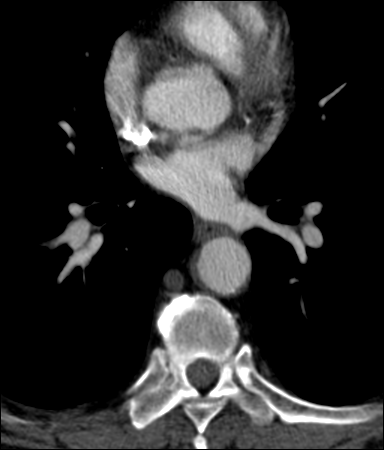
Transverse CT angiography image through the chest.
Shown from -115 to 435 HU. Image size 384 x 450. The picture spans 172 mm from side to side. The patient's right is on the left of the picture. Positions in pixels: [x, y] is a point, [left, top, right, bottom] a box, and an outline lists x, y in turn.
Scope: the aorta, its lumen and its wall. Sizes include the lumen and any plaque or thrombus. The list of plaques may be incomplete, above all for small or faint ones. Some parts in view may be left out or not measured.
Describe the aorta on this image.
Proximal ascending aorta [143, 72, 224, 132]: no aneurysm, dissection or stenosis, short axis about 26 mm (oblique cut).
Descending thoracic aorta [192, 239, 249, 294]: not aneurysmal, dissected or narrowed, about 26 mm across. Lumen: outline [216, 239, 233, 240, 248, 257, 249, 269, 245, 278, 227, 293, 207, 285, 201, 278, 198, 267, 203, 247]. Non-calcified wall material: [195, 270], on the right side, near 30 HU.